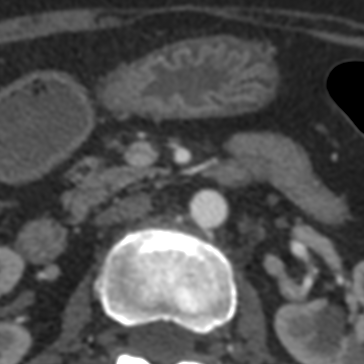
Axial CT angiography image of the abdomen.
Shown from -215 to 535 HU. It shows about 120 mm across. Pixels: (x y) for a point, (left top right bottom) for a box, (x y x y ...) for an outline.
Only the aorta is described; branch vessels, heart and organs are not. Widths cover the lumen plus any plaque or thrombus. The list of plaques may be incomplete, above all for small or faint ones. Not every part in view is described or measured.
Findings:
Abdominal aorta (193 193 223 225): unremarkable, measuring 11 by 10 mm.
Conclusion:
Normal aorta here.